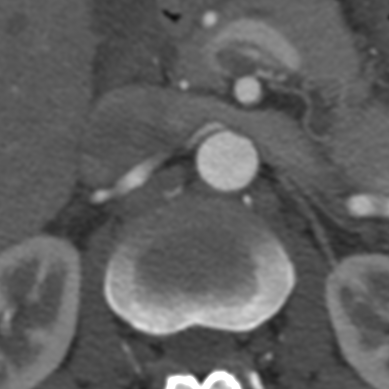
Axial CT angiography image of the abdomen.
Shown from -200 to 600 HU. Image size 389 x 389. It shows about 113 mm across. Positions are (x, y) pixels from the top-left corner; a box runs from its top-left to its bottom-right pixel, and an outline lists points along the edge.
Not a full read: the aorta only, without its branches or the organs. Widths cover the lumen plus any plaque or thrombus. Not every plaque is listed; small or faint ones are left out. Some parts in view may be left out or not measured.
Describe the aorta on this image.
Abdominal aorta: (198, 132)-(255, 189)
- finding: not aneurysmal, dissected or narrowed
- size: about 17 mm across
- patent lumen: about 340 HU